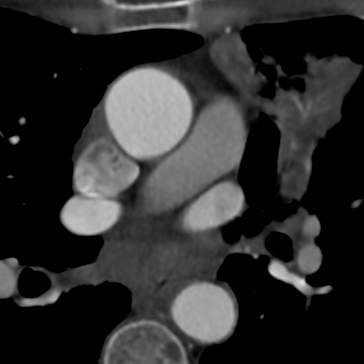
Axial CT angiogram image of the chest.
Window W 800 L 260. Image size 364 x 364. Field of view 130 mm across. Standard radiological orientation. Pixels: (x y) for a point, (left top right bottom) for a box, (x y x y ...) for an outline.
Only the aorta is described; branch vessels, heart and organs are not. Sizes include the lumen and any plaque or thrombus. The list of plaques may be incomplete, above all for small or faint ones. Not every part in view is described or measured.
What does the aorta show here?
Ascending aorta (105 68 191 157): single lumen, without aneurysm or stenosis, 32 x 31 mm.
Descending aorta (173 284 234 341): single lumen, without aneurysm or stenosis, measuring 23 by 20 mm.